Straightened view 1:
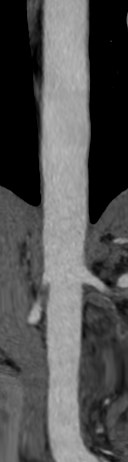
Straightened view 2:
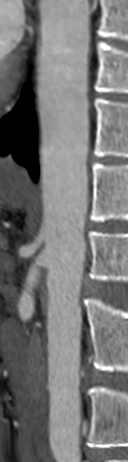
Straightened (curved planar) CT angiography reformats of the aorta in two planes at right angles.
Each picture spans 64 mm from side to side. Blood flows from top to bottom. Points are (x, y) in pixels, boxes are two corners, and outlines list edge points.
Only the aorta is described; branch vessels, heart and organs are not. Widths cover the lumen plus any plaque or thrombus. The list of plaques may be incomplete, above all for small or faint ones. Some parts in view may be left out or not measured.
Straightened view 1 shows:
Aorta from the descending thoracic part to the abdominal part: outline (46, 0) (84, 0) (86, 149) (82, 164) (85, 212) (75, 381) (78, 395) (82, 397) (77, 419) (79, 440) (88, 453) (74, 461) (56, 460) (49, 426) (52, 372) (47, 311) (51, 285) (47, 281) (45, 264) (46, 183) (43, 169)
- finding: no aneurysm, dissection or stenosis
- size: up to about 21 mm wide on this picture
- non-calcified wall material: (80, 404)
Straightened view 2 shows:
Aorta from the descending thoracic part to the abdominal part: outline (42, 0) (86, 0) (88, 11) (86, 209) (77, 295) (76, 372) (82, 416) (74, 461) (58, 461) (50, 436) (51, 297) (43, 256) (47, 242) (41, 235) (46, 220) (38, 65) (46, 39)
- finding: not aneurysmal, dissected or narrowed
- size: greatest width here about 23 mm
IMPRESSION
No aneurysm, dissection or stenosis here. Atherosclerosis, with non-calcified plaque or thrombus.